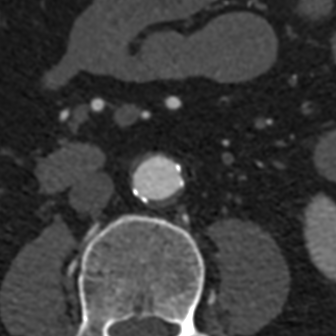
CT angiography of the abdomen, axial slice.
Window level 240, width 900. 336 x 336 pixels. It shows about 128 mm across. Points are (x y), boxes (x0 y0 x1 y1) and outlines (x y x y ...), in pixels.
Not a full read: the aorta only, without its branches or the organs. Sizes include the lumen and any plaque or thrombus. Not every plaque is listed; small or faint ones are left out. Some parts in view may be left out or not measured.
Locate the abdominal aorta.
(131 152 183 207).
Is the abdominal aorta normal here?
Single lumen, without aneurysm or stenosis.
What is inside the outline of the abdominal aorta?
Lumen: outline (161 156 172 161 172 167 180 176 178 188 173 193 155 200 133 184 133 175 142 162). Non-calcified wall material: outline (145 152 156 152 157 155 142 161 132 173 133 162), along the right anterior wall; outline (176 191 180 193 179 196 170 205 149 207 149 199 159 201), on the posterior side. Calcified plaque: (135 192), on the right posterior side; (177 167), along the left anterior wall; (181 183), on the left side.
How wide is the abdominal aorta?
22 x 20 mm.